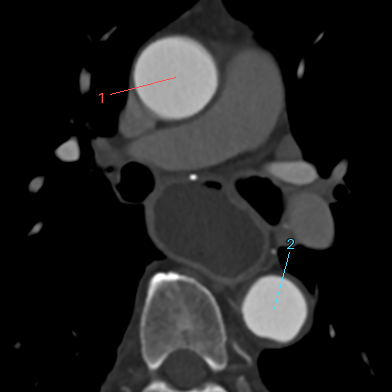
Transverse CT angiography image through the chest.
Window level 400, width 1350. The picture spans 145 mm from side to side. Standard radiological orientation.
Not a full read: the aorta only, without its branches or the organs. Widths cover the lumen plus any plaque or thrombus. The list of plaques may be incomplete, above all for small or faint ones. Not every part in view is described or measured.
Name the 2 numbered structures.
1. Patent lumen of the ascending aorta.
2. Patent lumen of the descending aorta.
No aneurysm, dissection or stenosis here.